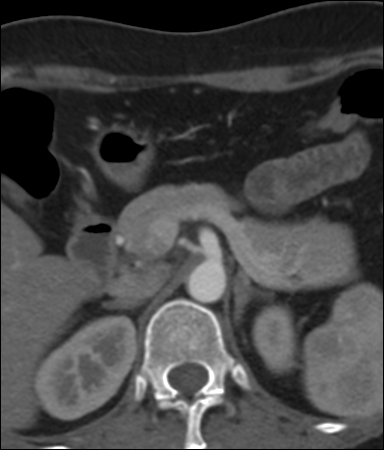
CT angiography of the aorta, axial slice.
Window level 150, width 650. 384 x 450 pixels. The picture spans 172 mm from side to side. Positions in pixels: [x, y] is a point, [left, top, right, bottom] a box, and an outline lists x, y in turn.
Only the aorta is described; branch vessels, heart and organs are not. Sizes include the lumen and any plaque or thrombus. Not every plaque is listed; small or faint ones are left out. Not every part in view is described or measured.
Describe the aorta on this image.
Aorta [189, 257, 224, 300]: unremarkable, about 16 mm wide, cut at a slant.